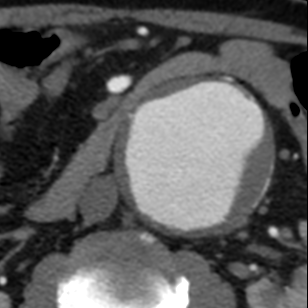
CT angiogram of the abdomen, axial slice.
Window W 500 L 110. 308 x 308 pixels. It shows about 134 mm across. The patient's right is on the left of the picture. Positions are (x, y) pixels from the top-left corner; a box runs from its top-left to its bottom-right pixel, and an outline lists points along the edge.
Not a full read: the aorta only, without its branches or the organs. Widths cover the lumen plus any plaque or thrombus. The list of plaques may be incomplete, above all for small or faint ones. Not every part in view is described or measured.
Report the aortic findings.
Abdominal aorta: (115, 76)-(272, 236)
- finding: aneurysmal
- size: diameter about 68 mm
- patent lumen: (188, 152)
- non-calcified plaque or thrombus: (121, 170), on the right side; (168, 88), on the anterior side; (254, 176), on the left posterior side